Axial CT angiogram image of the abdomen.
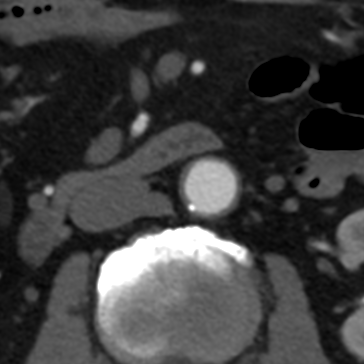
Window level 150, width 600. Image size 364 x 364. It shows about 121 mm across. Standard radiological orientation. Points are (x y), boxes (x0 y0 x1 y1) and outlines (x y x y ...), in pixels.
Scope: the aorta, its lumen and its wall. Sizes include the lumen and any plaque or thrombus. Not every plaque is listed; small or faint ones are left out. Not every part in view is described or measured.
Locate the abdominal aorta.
(187 163 233 211).
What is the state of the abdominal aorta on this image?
No aneurysm, dissection or stenosis.
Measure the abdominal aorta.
Measuring 17 by 16 mm.
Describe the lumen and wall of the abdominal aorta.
Patent lumen: about 280 HU. Calcified plaque: (192 207), on the right posterior side.